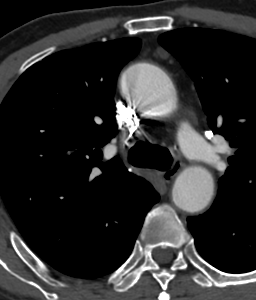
Transverse CT angiography image through the chest.
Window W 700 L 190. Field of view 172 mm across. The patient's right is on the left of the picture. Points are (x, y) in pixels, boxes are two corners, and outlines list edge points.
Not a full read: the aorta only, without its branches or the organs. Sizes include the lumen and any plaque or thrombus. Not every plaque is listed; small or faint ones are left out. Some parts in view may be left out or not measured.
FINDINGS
Ascending aorta (121, 63)-(175, 117): single lumen, without aneurysm or stenosis, short axis about 31 mm (oblique cut).
Descending aorta (169, 167)-(212, 215): single lumen, without dissection or stenosis; this cut does not show the true width, short axis about 27 mm (oblique cut). Non-calcified wall material: (184, 212), on the posterior side.
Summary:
No dissection or stenosis here. Atherosclerosis, with non-calcified plaque or thrombus.